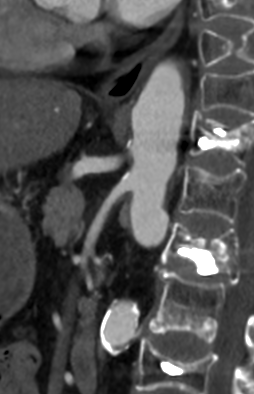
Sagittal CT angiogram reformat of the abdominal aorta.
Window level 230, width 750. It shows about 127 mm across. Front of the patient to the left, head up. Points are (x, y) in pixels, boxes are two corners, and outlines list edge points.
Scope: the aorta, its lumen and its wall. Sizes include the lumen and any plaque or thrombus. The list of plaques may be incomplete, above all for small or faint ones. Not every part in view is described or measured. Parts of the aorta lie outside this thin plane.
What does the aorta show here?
Aorta from the diaphragm to the abdominal part (123, 57)-(190, 244): not aneurysmal, dissected or narrowed, greatest width here about 25 mm. Non-calcified wall material: outline (170, 175) (174, 176) (169, 191) (170, 196) (167, 199) (168, 202) (163, 204) (165, 183); outline (170, 57) (179, 58) (186, 64) (186, 70) (190, 76) (187, 85) (189, 87) (189, 108) (183, 126) (180, 125) (184, 106) (180, 77) (175, 67) (163, 62) (164, 59). Calcified plaque: (125, 177).
Abdominal aorta (100, 300)-(139, 353): single lumen, without aneurysm or stenosis, up to about 16 mm wide on this picture. Lumen: (120, 328). Calcified plaque: (103, 324); (135, 310).